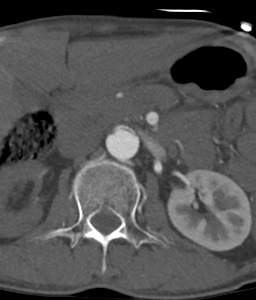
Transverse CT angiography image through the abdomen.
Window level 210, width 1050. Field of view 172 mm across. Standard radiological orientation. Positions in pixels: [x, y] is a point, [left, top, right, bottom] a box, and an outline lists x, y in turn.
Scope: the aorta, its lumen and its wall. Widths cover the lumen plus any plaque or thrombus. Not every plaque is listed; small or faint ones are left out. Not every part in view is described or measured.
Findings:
Abdominal aorta [106, 126, 138, 160]: dissection, measuring 23 by 22 mm. True lumen: [119, 128], on the anterior side, about 350 HU. False lumen: outline [120, 131, 125, 131, 130, 134, 137, 140, 138, 144, 135, 153, 126, 160, 120, 160, 114, 156, 106, 145, 106, 139, 109, 136, 114, 136, 116, 132], about 490 HU.
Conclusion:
Dissection of the abdominal aorta.